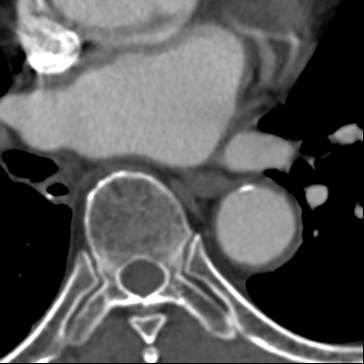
Transverse CT angiography image through the chest.
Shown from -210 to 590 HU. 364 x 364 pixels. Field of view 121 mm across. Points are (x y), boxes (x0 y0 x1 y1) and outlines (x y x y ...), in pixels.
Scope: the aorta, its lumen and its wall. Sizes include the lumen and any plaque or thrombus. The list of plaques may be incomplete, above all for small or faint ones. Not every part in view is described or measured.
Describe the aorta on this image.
Descending thoracic aorta (212 178 302 268): no aneurysm, dissection or stenosis, diameter about 30 mm. Patent lumen: outline (254 188 281 196 292 217 288 241 263 262 237 260 224 249 218 235 218 219 224 201 235 192 247 194), about 290 HU. Non-calcified plaque or thrombus: (271 186), on the anterior side; (297 230), along the left posterior wall. Calcified plaque: (246 188), on the anterior side.